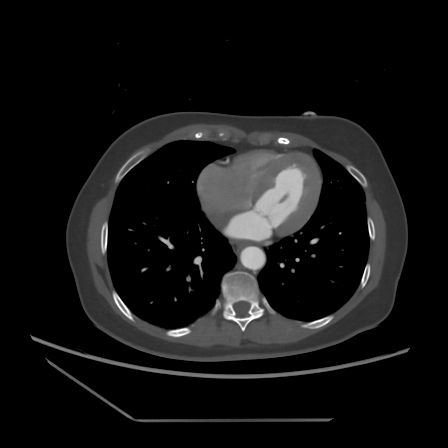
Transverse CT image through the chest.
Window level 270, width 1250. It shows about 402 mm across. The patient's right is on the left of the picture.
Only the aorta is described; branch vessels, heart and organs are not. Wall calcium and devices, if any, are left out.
Aortic parts shown: descending thoracic aorta.
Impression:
Arterial phase. The aortic blood measures about 570 HU. No aneurysm or dissection.